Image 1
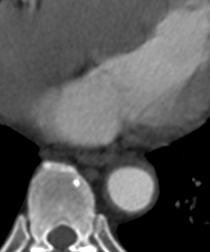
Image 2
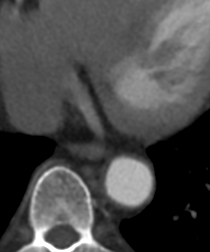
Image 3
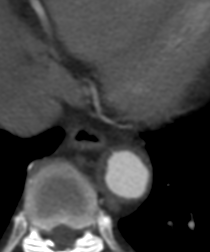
Consecutive axial CT angiogram images running from head to feet.
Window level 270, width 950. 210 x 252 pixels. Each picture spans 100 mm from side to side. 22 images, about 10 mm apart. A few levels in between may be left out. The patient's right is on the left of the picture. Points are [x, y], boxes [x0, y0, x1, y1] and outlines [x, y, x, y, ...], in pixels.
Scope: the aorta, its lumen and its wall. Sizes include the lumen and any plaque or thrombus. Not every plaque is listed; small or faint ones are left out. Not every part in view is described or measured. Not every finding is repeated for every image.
Image 2. Descending aorta [102, 153, 156, 207]: not aneurysmal, dissected or narrowed, measuring 26 by 26 mm. Lumen: [129, 182]. Non-calcified plaque or thrombus: [138, 157], on the left anterior side.
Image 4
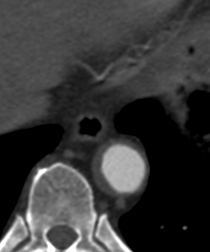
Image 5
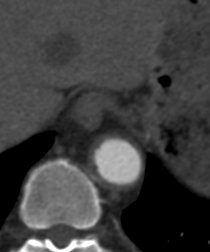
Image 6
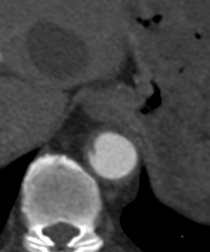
Image 4. Aorta [94, 139, 149, 197]: no aneurysm, dissection or stenosis, measuring 28 by 27 mm. Lumen: [123, 168]. Non-calcified plaque or thrombus: [103, 183], along the right posterior wall.
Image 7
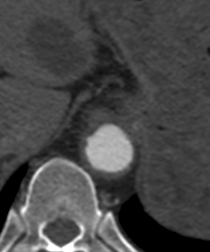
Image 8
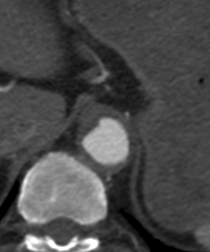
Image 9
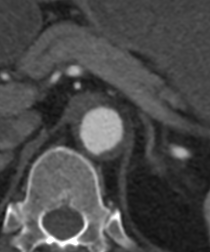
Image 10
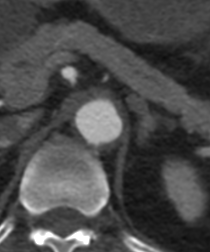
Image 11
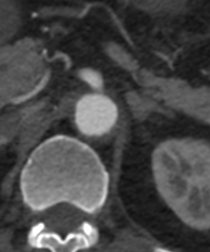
Image 9. Aorta [73, 101, 128, 160]: mildly dilated, diameter about 28 mm. Lumen: [101, 129]. Non-calcified plaque or thrombus: [77, 122], around most of the circumference.
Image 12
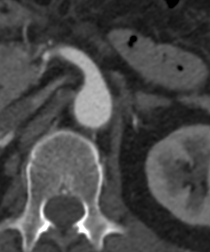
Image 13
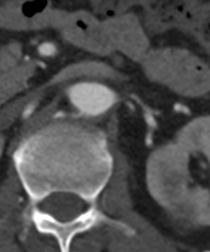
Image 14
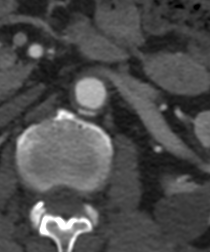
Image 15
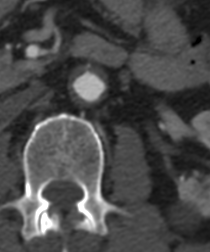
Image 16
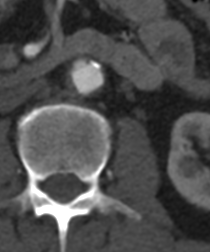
Image 16. Abdominal aorta [66, 57, 102, 95]: no aneurysm, dissection or stenosis, about 18 mm across. Lumen: [85, 80]. Non-calcified plaque or thrombus: [69, 81], along the right wall.
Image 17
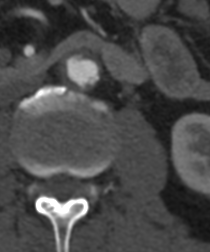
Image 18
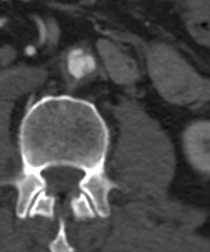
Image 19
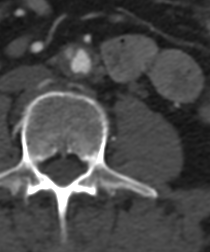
Image 19. Abdominal aorta [60, 44, 90, 73]: wall thickened by plaque or thrombus, with at most mild narrowing of the lumen, measuring 15 by 14 mm. Lumen: [81, 62], along the left posterior wall, 50% of the cross-section. Non-calcified plaque or thrombus: [66, 59], on the right anterior side.
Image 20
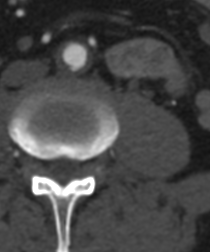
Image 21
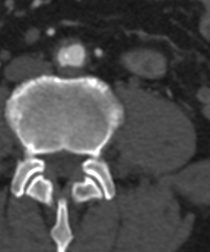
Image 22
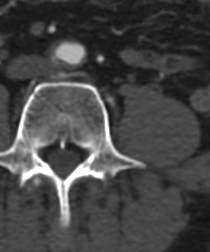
Image 21. Abdominal aorta [54, 40, 88, 70]: thickened wall, lumen only mildly narrowed, 17 x 15 mm. Lumen: [72, 56], taking 60% of the vessel's area. Non-calcified plaque or thrombus: [66, 44], on the right anterior side.
IMPRESSION
Wall thickening (plaque or thrombus) of the abdominal aorta, seen from images 18 to 22. Mild dilatation of the aorta, seen on image 9. Non-calcified plaque or thrombus.